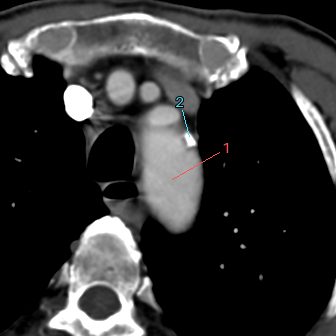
Axial CT angiogram image of the upper chest.
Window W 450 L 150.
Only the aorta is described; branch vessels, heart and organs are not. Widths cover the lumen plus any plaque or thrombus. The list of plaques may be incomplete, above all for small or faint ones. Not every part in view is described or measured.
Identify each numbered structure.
1. Contrast-filled lumen of the aortic arch.
2. Wall calcification in the aortic arch.
No aneurysm, dissection or stenosis here. Atherosclerosis, with aortic wall calcification.